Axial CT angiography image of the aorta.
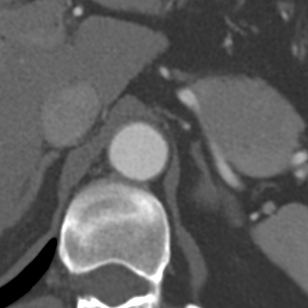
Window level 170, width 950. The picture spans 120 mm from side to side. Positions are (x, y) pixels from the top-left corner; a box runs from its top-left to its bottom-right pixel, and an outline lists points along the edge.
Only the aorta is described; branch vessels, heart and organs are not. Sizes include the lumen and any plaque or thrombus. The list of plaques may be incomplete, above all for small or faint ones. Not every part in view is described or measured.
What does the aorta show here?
Aorta (110, 124)-(166, 179): single lumen, without aneurysm or stenosis, diameter about 22 mm. Patent lumen: about 360 HU.